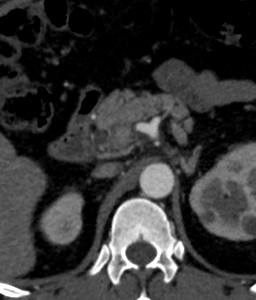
Transverse CT angiography image through the aorta.
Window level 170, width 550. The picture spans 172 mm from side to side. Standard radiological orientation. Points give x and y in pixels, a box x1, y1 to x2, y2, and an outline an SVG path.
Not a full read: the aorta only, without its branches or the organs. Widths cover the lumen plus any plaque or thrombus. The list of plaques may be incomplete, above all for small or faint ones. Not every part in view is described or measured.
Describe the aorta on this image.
Aorta: x1=141 y1=165 x2=172 y2=196
- finding: normal
- size: about 22 mm across
- lumen: near 270 HU